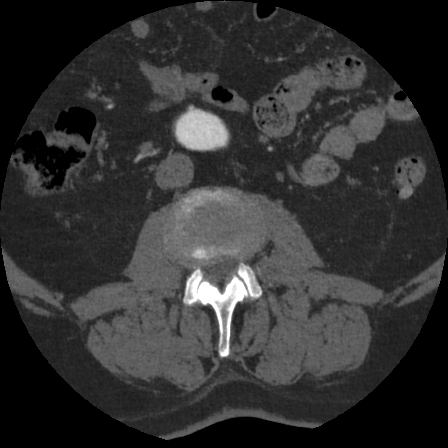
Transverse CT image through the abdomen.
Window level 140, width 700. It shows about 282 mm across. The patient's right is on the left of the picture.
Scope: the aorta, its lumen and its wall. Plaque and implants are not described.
Aortic parts shown: abdominal aorta.
Conclusion:
This is an arterial-phase CT angiogram. Attenuation in the aorta is near 320 HU. No aneurysm or dissection.